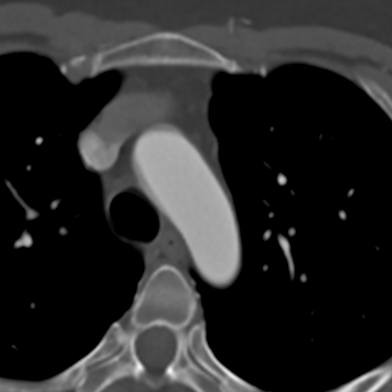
CT angiography of the upper chest, axial slice.
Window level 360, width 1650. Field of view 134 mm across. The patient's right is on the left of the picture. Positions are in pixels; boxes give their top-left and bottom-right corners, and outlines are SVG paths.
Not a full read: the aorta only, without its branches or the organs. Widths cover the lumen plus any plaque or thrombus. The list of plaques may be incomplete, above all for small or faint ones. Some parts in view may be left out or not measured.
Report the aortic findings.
Aortic arch: outline M150 129L178 131L198 151L227 198L237 231V267L225 283H213L199 271L183 235L140 184L134 167V147Z
- finding: normal
- size: seen along its length, about 22 mm in width
- contrast-filled lumen: about 610 HU